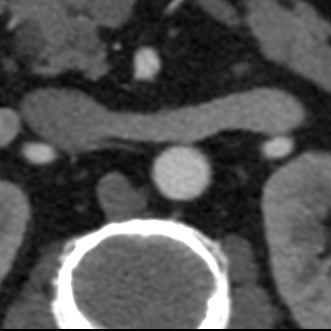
Transverse CT angiography image through the abdomen.
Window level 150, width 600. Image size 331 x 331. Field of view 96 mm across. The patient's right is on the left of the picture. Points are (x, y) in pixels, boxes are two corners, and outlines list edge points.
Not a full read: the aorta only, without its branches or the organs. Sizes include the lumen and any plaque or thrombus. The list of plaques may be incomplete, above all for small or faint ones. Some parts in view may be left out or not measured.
Findings:
Abdominal aorta outline (174, 149) (186, 149) (205, 166) (205, 179) (184, 196) (171, 196) (157, 182) (160, 158): unremarkable, diameter about 14 mm.
Impression:
Normal aorta here.